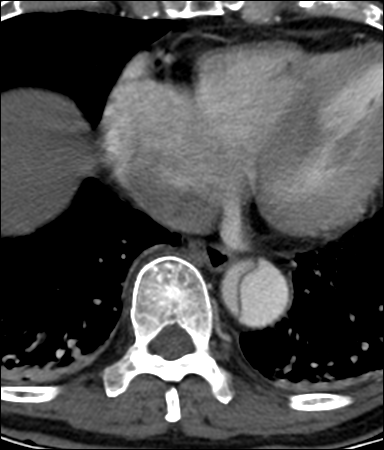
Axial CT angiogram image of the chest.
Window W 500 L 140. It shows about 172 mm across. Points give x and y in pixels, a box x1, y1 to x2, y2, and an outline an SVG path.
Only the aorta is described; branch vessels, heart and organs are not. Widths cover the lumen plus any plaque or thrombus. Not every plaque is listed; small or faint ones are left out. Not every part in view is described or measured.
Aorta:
Descending thoracic aorta outline M258 261H266L282 276L287 288V300L282 311L269 323L252 326L245 323L227 304L224 280L234 266L241 263L254 264Z: dissected, with a true and a false lumen, 30 x 27 mm. True lumen: outline M234 266L240 267L239 276L232 279L236 287V310L227 304L224 296V292L228 290L224 289V280Z, on the right side, about 200 HU. False lumen: (x=264, y=295), along the left wall, near 240 HU.
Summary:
Dissection of the descending thoracic aorta.